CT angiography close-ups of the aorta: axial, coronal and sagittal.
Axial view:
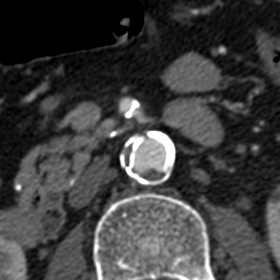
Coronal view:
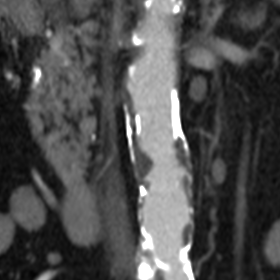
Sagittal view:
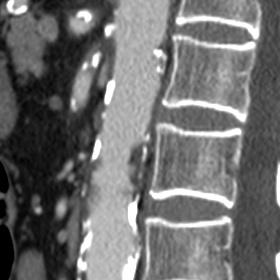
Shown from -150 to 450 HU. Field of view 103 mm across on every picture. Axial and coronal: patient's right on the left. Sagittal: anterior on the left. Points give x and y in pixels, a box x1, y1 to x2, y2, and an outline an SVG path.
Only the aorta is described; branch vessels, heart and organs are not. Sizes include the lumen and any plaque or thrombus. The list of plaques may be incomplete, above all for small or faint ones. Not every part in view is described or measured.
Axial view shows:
Abdominal aorta outline M142 132L165 134L174 145V162L163 182H135L120 165L124 143Z: stenosis, about 20 mm across. Patent lumen: outline M142 137L157 141L165 149L161 171L150 167L137 173L133 167Z, 35% of the cross-section. Non-calcified wall material: (x=151, y=174), on the posterior side. Calcified plaque: (x=170, y=148), nearly circumferential.
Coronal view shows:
Abdominal aorta outline M145 19H172L179 32L172 50L173 87L178 91L191 176L187 255L193 279L138 277L139 211L143 206L139 167L130 156L126 135L123 88L128 67L135 62L132 34Z: stenosis, greatest width here about 20 mm. Patent lumen: (x=167, y=200). Non-calcified wall material: (x=144, y=162); (x=180, y=157). Calcified plaque: (x=145, y=269); (x=176, y=122); (x=188, y=270).
Conclusion:
Stenosis of the abdominal aorta. Aortic wall calcification.